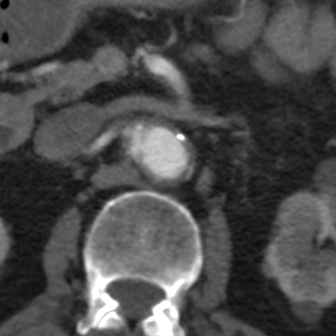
Transverse CT angiography image through the abdomen.
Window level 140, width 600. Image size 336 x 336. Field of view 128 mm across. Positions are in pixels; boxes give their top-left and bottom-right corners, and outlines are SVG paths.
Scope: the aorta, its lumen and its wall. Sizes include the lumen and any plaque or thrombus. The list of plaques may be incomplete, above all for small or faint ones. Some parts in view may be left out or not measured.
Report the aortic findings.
Abdominal aorta outline M144 125L173 130L184 139V168L160 182H153L140 169L143 155L135 149V132Z: no aneurysm, dissection or stenosis, measuring 23 by 19 mm. Calcified plaque: (x=180, y=137), on the left anterior side.